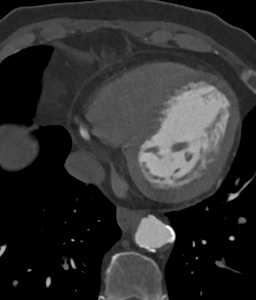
Axial CT angiogram image of the chest.
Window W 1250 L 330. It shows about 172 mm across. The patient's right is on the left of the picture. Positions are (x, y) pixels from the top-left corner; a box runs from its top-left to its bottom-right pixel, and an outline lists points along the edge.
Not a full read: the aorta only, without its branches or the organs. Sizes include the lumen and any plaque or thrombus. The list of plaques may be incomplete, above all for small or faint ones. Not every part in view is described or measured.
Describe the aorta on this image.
Descending aorta: (134, 214)-(171, 252)
- finding: not aneurysmal, dissected or narrowed
- size: measuring 28 by 24 mm
- patent lumen: (150, 232), near 510 HU
- wall calcification: (153, 250), along the posterior wall; (169, 228), along the left wall